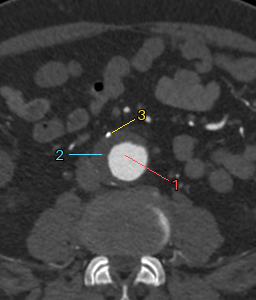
CT angiogram of the abdomen, axial slice.
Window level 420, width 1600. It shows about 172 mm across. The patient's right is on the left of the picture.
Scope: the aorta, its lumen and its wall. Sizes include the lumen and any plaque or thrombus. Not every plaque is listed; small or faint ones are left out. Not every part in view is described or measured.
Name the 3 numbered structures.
1. Contrast-filled lumen of the abdominal aorta.
2. Non-calcified wall material in the abdominal aorta.
3. Wall calcification in the abdominal aorta.
Aneurysm of the abdominal aorta. Calcified plaque and non-calcified plaque or thrombus.